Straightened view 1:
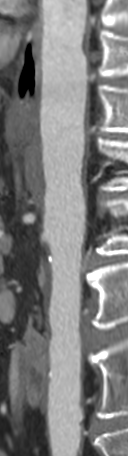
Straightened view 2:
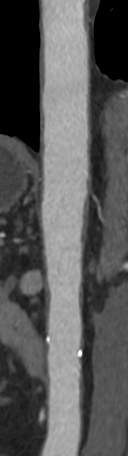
Straightened (curved planar) CT angiogram reformats of the aorta in two planes at right angles.
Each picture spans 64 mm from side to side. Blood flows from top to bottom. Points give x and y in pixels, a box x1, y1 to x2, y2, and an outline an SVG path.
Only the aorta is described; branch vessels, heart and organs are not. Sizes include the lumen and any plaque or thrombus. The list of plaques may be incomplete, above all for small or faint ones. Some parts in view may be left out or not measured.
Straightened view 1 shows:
Aorta from the descending thoracic part to the abdominal part outline M41 0H87L90 31L85 59L89 98L86 187L82 191L85 241L78 275L84 330L79 363L81 419L75 455L52 454L48 421L49 265L48 244L42 240L47 184L40 158L38 93L43 83Z: single lumen, without aneurysm or stenosis, up to about 24 mm wide on this picture. Non-calcified wall material: (x=48, y=334); (x=50, y=286); (x=84, y=163). Wall calcification: (x=50, y=259).
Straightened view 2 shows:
Aorta from the descending thoracic part to the abdominal part outline M40 0H88L85 181L88 209L80 255L82 356L77 391L79 437L75 455H47L43 452L49 430L51 379L45 339L48 266L42 224L45 185L41 156L40 69L44 60V39L41 37Z: no aneurysm, dissection or stenosis, up to about 24 mm wide on this picture. Non-calcified wall material: (x=48, y=296); (x=85, y=208). Wall calcification: (x=48, y=339); (x=80, y=353).
Impression:
No aneurysm, dissection or stenosis here. Atherosclerosis, with calcified plaque and non-calcified plaque or thrombus.